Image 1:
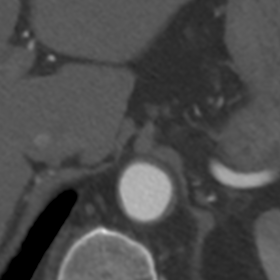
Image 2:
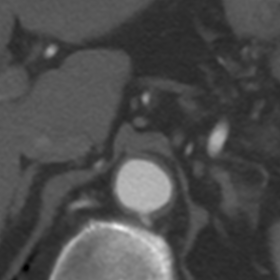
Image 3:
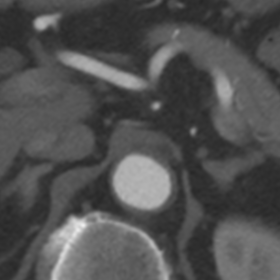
Axial CT angiography series of the aorta from top to bottom.
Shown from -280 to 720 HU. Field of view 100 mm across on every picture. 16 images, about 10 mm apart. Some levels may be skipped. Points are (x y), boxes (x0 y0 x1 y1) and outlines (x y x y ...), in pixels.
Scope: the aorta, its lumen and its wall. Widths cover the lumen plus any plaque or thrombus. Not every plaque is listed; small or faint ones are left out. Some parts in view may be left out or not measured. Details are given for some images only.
Image 2. Aorta (117 157 176 214): not aneurysmal, dissected or narrowed, about 21 mm across. Patent lumen: (142 186). Non-calcified wall material: (166 170), on the left anterior side; (171 200), on the left posterior side.
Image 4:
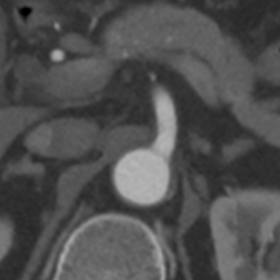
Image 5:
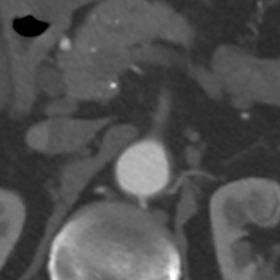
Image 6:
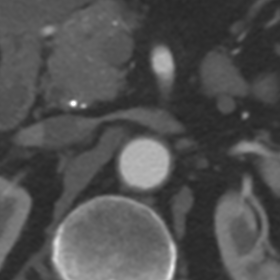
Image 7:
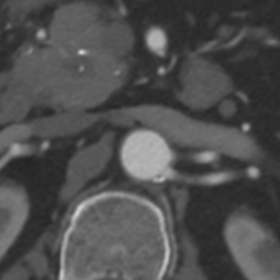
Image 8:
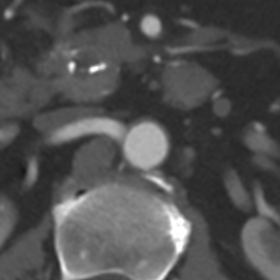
Image 4. Aorta (115 146 177 203): single lumen, without aneurysm or stenosis, about 22 mm across. Non-calcified wall material: (172 183), along the left wall.
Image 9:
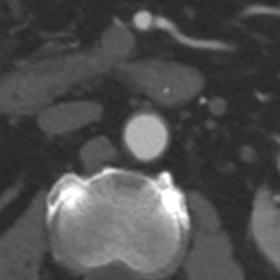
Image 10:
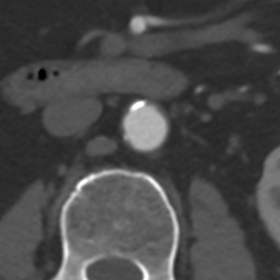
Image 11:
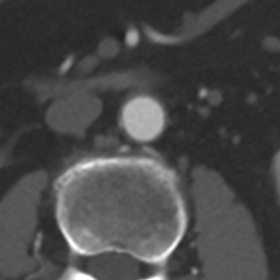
Image 11. Abdominal aorta (118 91 162 139): not aneurysmal, dissected or narrowed, about 17 mm across. Patent lumen: (143 118). Non-calcified wall material: (129 98), on the right anterior side; (154 96), on the left anterior side.
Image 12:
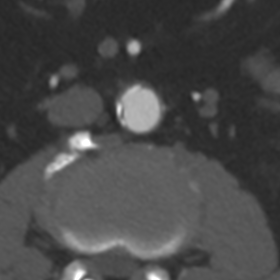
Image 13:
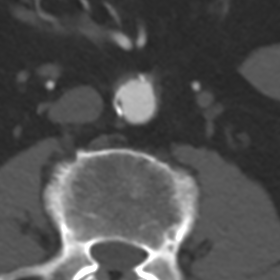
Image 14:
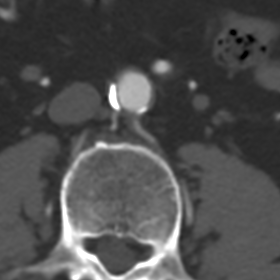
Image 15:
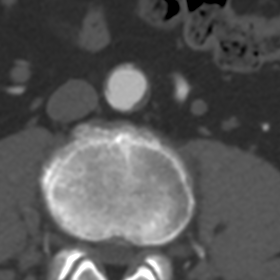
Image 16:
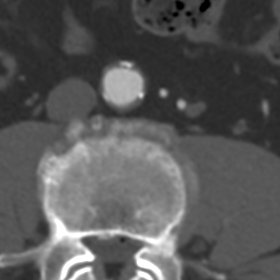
Image 14. Abdominal aorta (107 67 155 113): single lumen, without aneurysm or stenosis, 18 x 16 mm. Patent lumen: (133 91). Non-calcified wall material: (127 70), along the anterior wall. Calcified plaque: (112 98), on the right side; (142 109), on the left posterior side.
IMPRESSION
No aneurysm, dissection or stenosis on these images. Atherosclerosis, with calcified and non-calcified wall material.